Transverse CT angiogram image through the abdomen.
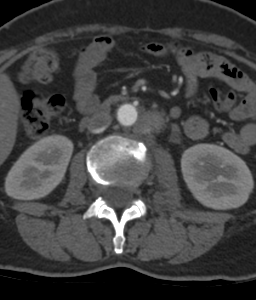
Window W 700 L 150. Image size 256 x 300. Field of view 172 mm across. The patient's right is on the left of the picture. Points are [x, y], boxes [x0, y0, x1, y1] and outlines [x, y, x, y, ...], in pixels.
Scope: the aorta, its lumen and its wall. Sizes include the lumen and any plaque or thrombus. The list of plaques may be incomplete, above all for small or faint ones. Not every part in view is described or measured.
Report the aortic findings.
[{"segment": "abdominal aorta", "location": "outline [125, 104, 132, 104, 136, 111, 136, 119, 129, 125, 122, 124, 117, 117, 119, 108]", "finding": "unremarkable", "size": "15 x 13 mm", "contrast-filled lumen": "about 300 HU"}]